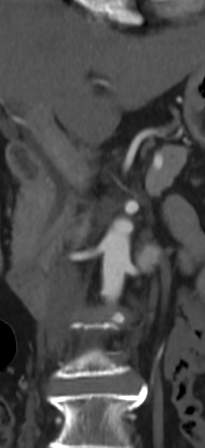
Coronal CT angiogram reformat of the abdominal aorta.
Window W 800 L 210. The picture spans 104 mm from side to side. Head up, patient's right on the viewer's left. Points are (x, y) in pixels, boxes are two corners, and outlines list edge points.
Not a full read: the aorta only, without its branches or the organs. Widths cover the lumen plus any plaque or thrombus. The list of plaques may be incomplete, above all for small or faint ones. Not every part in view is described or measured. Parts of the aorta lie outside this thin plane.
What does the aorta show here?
Abdominal aorta (103, 221)-(128, 294): single lumen, without aneurysm or stenosis, greatest width here about 12 mm.